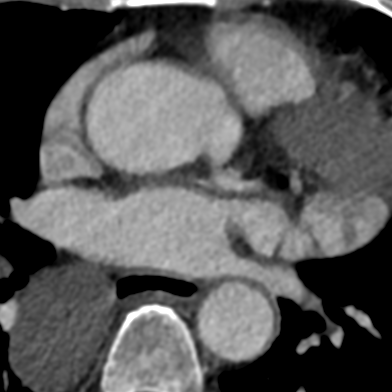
CT angiogram of the chest, axial slice.
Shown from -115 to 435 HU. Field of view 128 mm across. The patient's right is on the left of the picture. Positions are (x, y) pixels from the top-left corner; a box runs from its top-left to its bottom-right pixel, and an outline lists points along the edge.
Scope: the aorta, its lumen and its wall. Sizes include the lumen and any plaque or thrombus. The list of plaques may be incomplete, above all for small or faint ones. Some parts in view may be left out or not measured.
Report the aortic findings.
Ascending aorta (88, 64)-(239, 170): no aneurysm, dissection or stenosis, short axis about 34 mm (oblique cut).
Descending aorta (201, 278)-(278, 357): no aneurysm, dissection or stenosis, about 26 mm across.